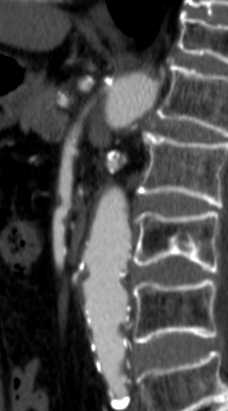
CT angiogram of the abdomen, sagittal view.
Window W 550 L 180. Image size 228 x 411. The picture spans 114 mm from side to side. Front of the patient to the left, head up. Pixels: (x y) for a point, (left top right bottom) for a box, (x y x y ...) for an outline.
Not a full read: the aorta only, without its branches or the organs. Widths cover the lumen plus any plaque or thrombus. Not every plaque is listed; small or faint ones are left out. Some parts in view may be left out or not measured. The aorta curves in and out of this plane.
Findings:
Aorta (106 67 161 131): no aneurysm, dissection or stenosis, greatest width here about 20 mm. Patent lumen: outline (137 73 144 74 157 84 152 104 128 124 114 126 108 120 107 115 109 92 114 86 114 81). Non-calcified wall material: (120 129); outline (135 67 153 67 159 81 154 81 143 72 135 72). Wall calcification: (109 81).
Abdominal aorta (75 189 133 370): single lumen, without aneurysm or stenosis, up to about 25 mm wide on this picture. Patent lumen: outline (111 189 122 194 130 233 125 272 117 275 127 294 123 321 117 327 124 352 118 370 104 370 97 359 83 286 90 271 82 262 99 204), near 280 HU. Non-calcified wall material: outline (86 269 89 271 89 276 82 284 85 301 84 308 81 309 79 299 75 294 78 292 79 277); outline (121 323 125 324 123 329 128 331 127 338 123 338 119 333 118 327); (128 356). Wall calcification: (81 266); (93 347); (98 365).
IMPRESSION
No aneurysm, dissection or stenosis here. Atherosclerosis, with calcified plaque and non-calcified plaque or thrombus.